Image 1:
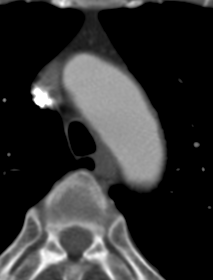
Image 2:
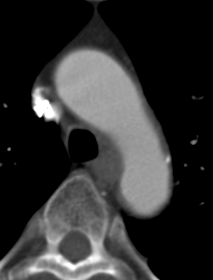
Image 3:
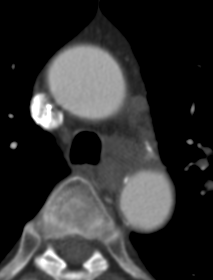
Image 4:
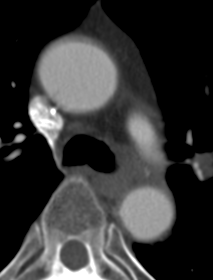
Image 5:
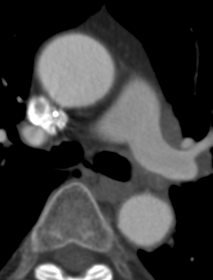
Consecutive axial CT angiogram images running from head to feet.
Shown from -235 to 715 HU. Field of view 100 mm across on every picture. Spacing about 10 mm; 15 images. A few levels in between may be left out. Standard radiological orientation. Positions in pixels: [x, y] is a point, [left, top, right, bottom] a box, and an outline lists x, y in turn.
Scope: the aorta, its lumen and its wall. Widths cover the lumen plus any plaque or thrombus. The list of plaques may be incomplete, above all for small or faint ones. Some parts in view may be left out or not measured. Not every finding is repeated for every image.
Image 4. Ascending aorta [40, 41, 115, 110]: borderline calibre; not dissected or narrowed, about 35 mm across. Descending aorta [119, 187, 171, 238]: not aneurysmal, dissected or narrowed, measuring 24 by 24 mm.
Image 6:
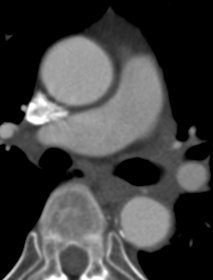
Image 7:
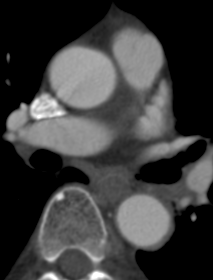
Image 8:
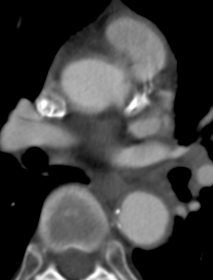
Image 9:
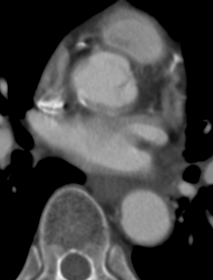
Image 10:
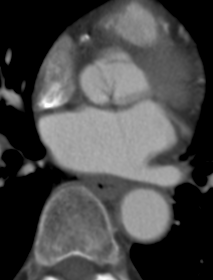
Image 6. Ascending aorta [42, 37, 112, 105]: not aneurysmal, dissected or narrowed, 33 x 32 mm. Descending aorta [120, 197, 168, 246]: no aneurysm, dissection or stenosis, about 23 mm across. Wall calcification: [122, 233], on the right posterior side.
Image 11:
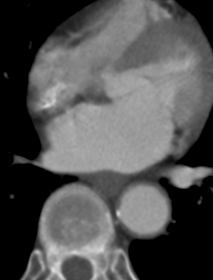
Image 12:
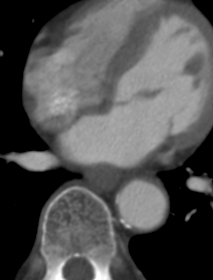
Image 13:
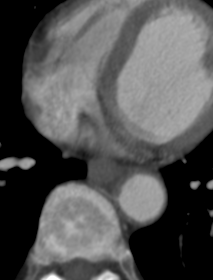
Image 11. Descending aorta [116, 186, 169, 238]: no aneurysm, dissection or stenosis, 25 x 25 mm. Wall calcification: [119, 213], on the right side.
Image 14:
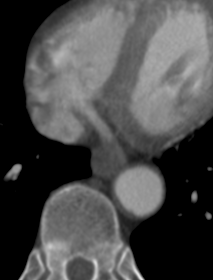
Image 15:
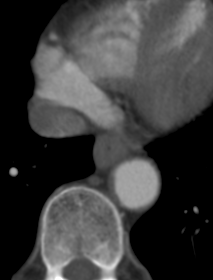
Image 15. Descending aorta [115, 160, 156, 206]: single lumen, without aneurysm or stenosis, measuring 23 by 20 mm.
Impression:
Borderline calibre of the ascending aorta, seen from images 3 to 5. No dissection or stenosis on these images. Atherosclerosis, with calcified plaque and non-calcified plaque or thrombus.